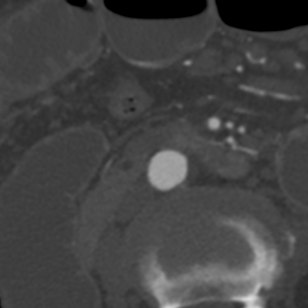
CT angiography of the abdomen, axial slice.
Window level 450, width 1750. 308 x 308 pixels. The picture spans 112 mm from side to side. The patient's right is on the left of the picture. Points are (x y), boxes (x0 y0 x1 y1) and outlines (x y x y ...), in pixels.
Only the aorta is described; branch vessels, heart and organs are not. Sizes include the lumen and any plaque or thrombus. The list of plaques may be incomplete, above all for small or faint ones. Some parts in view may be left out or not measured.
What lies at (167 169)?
Contrast-filled lumen of the abdominal aorta.
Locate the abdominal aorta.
Outline (161 150 177 150 187 158 187 173 181 186 159 190 149 182 147 166).
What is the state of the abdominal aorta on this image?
Not aneurysmal, dissected or narrowed.
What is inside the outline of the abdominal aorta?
Contrast-filled lumen: near 660 HU.
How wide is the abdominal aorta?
Measuring 16 by 14 mm.